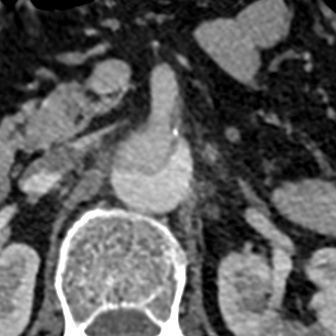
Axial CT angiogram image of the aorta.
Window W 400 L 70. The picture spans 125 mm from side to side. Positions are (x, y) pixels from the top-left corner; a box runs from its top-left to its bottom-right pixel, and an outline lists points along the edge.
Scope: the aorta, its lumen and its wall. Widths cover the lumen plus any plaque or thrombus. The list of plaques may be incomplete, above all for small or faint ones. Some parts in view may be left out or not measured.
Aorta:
Aorta (112, 120)-(192, 211): dissection, with two lumens, measuring 35 by 29 mm. True lumen: outline (160, 120) (166, 120) (168, 131) (174, 133) (168, 144) (170, 152) (166, 153) (167, 163) (158, 170) (144, 170) (143, 166) (137, 170) (122, 167) (120, 161) (124, 146) (135, 135) (142, 135) (151, 126) (157, 126), along the anterior wall, near 130 HU. False lumen: outline (173, 124) (181, 128) (181, 139) (192, 161) (188, 182) (190, 192) (166, 211) (137, 211) (115, 192) (112, 172) (119, 167) (146, 172) (164, 167) (175, 154) (178, 142), along the posterior wall, about 160 HU.
Summary:
Dissection of the aorta.